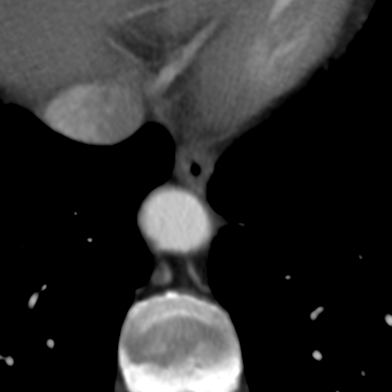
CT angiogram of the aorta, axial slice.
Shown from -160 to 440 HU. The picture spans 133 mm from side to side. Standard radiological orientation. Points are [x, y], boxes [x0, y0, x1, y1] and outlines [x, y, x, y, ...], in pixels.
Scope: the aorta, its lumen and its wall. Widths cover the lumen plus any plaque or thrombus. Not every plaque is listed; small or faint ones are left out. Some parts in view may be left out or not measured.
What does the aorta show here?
Aorta outline [166, 191, 191, 195, 206, 214, 208, 233, 195, 246, 185, 250, 164, 248, 147, 231, 145, 208, 156, 195]: not aneurysmal, dissected or narrowed, diameter about 21 mm.